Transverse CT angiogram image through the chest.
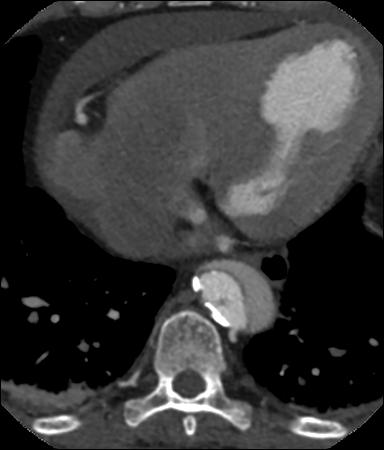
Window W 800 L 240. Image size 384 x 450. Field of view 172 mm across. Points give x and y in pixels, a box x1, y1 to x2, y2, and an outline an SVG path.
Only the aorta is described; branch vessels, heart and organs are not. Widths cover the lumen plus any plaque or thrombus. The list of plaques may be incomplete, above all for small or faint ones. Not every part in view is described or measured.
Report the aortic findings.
Descending aorta: x1=192 y1=261 x2=270 y2=329
- finding: dissection, with two lumens
- size: short axis about 28 mm (oblique cut)
- true lumen: (x=230, y=290), near 380 HU
- false lumen: (x=257, y=304), along the left wall, about 230 HU
- calcified plaque: (x=196, y=285), along the right wall; (x=221, y=320), on the right posterior side